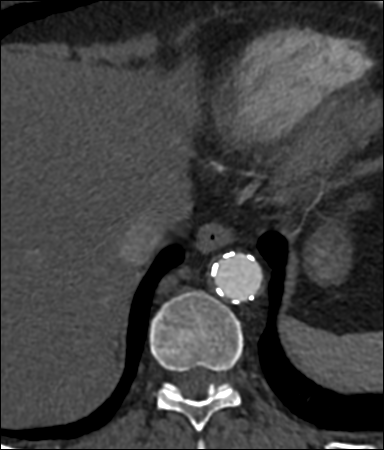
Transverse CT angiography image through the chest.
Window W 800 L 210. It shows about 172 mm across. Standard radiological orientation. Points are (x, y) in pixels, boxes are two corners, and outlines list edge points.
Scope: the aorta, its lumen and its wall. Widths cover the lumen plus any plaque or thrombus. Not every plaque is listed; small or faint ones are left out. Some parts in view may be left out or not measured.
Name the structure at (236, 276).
Contrast-filled lumen of the descending aorta.
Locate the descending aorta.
(216, 255)-(260, 300).
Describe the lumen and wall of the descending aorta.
Contrast-filled lumen: about 340 HU. A stent is in place; its struts show as bright spots around the lumen.
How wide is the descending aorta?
Measuring 21 by 20 mm.
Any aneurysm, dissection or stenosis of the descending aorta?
Not aneurysmal, dissected or narrowed.